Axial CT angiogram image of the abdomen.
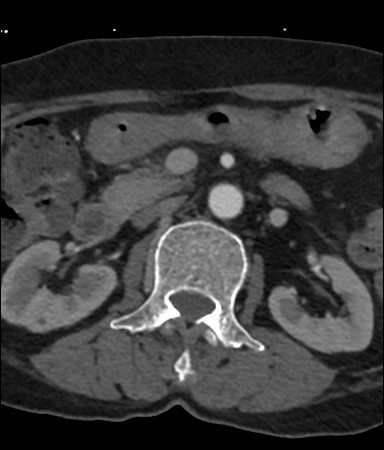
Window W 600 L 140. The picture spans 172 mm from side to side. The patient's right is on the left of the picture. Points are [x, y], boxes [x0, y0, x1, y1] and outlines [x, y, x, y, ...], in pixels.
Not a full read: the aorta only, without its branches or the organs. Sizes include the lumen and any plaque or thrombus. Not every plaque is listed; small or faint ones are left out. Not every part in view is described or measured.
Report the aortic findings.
[{"segment": "abdominal aorta", "location": "[210, 185, 242, 216]", "finding": "single lumen, without aneurysm or stenosis", "size": "diameter about 15 mm", "contrast-filled lumen": "near 260 HU"}]